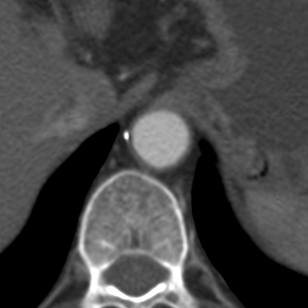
CT angiogram of the aorta, axial slice.
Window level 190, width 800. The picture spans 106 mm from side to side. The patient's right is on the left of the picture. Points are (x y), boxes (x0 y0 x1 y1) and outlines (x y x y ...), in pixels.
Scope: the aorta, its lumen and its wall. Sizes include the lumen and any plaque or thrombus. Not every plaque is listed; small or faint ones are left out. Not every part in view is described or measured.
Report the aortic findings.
Aorta (132 111 188 164): normal, diameter about 19 mm.